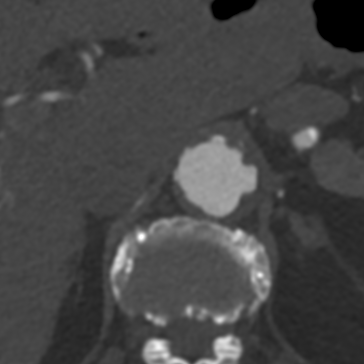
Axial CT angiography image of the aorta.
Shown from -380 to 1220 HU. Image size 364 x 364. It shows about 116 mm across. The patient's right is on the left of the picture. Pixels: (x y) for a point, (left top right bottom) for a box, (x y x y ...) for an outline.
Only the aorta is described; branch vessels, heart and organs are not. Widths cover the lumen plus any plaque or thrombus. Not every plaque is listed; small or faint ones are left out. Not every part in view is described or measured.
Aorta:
Aorta outline (202 124 215 124 237 133 260 175 258 200 238 218 219 220 207 214 194 214 174 196 174 183 166 173 166 162 174 144 179 139 192 137): mild dilatation, measuring 32 by 28 mm. Lumen: outline (211 139 222 139 227 147 241 154 244 166 256 169 256 185 242 193 237 205 223 216 209 214 189 201 174 177 185 150), about 590 HU. Non-calcified plaque or thrombus: outline (175 184 182 188 189 202 203 209 202 214 194 214 177 201), on the right posterior side; outline (228 138 245 146 251 156 250 165 242 163 242 154 236 148 225 144), on the left anterior side; outline (256 186 260 187 260 196 253 207 242 216 228 220 227 215 238 205 240 196), on the left posterior side.
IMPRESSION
Mild dilatation of the aorta. Non-calcified plaque or thrombus.